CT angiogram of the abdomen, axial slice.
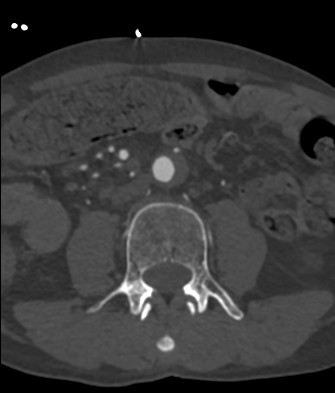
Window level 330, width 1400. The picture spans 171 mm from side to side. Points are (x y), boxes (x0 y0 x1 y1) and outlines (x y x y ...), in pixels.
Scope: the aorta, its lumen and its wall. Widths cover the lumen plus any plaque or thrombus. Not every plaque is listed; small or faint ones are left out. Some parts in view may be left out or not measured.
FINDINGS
Abdominal aorta (152 152 186 185): no aneurysm, dissection or stenosis, diameter about 18 mm. Patent lumen: (163 169), on the right side, about 560 HU. Non-calcified wall material: outline (168 152 178 153 186 162 184 178 172 185 168 185 167 182 172 179 176 168 170 157 166 155), along the left wall.
Impression:
No aneurysm, dissection or stenosis here. Non-calcified plaque or thrombus.